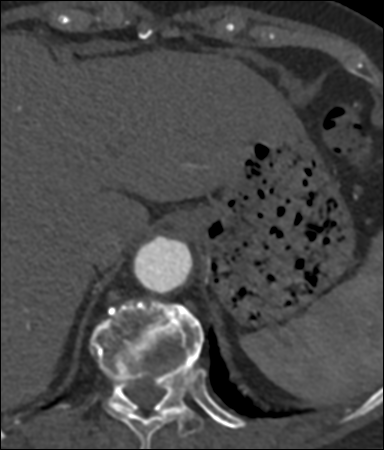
Transverse CT angiogram image through the aorta.
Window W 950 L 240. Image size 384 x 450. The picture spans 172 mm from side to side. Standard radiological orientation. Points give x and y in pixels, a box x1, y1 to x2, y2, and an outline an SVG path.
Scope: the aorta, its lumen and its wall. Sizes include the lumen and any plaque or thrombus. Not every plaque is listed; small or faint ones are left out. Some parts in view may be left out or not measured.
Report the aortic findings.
[{"segment": "aorta", "location": "x1=135 y1=237 x2=191 y2=291", "finding": "no aneurysm, dissection or stenosis", "size": "about 25 mm across"}]